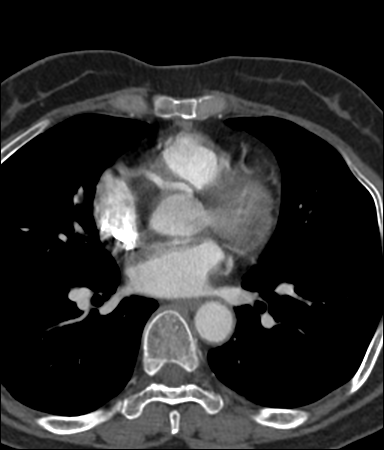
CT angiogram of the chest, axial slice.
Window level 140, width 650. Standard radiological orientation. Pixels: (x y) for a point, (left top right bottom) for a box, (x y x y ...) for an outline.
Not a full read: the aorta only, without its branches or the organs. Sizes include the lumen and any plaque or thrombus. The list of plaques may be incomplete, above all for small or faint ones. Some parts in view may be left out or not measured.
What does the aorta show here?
[{"segment": "descending aorta", "location": "(194 300 231 341)", "finding": "no aneurysm, dissection or stenosis"}]